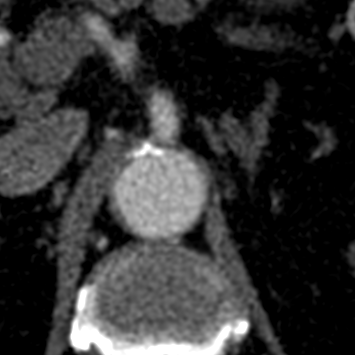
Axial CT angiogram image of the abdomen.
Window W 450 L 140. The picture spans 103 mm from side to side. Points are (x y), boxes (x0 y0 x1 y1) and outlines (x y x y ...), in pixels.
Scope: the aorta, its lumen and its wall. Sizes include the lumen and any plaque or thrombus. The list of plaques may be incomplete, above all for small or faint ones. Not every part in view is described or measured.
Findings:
Abdominal aorta (105 143 210 238): mildly dilated, about 29 mm across. Patent lumen: (161 193). Non-calcified wall material: outline (107 188 114 194 114 203 125 216 130 231 124 231 112 219 105 203), on the right posterior side.
Summary:
Mild dilatation of the abdominal aorta. Non-calcified plaque or thrombus.